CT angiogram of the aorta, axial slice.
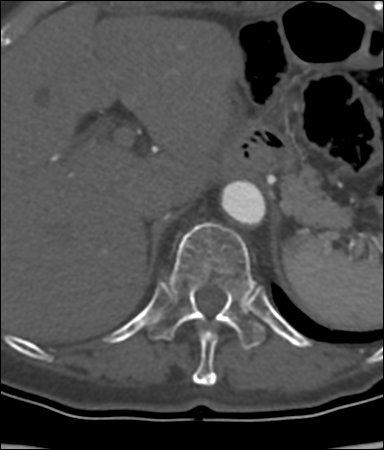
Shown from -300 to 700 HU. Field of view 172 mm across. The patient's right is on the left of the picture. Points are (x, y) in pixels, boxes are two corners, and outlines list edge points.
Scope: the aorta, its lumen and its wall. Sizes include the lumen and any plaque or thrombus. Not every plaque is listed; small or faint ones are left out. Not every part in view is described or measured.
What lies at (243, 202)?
Lumen of the aorta.
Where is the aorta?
Outline (232, 182) (251, 183) (260, 192) (264, 212) (257, 222) (236, 221) (225, 212) (222, 195) (224, 189).
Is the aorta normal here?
Not aneurysmal, dissected or narrowed.
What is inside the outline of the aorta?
Lumen: near 420 HU.
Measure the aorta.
21 x 18 mm.